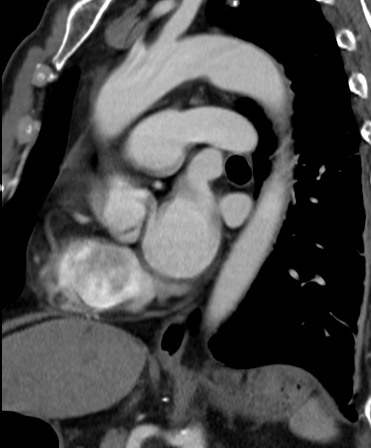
CT angiography, oblique sagittal view along the aortic arch.
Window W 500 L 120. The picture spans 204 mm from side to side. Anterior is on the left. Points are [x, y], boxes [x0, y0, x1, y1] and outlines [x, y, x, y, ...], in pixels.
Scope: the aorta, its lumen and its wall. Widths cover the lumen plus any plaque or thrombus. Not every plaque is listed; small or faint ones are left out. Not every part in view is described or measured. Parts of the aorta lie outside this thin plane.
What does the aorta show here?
Aorta from the ascending part to the descending thoracic part: outline [195, 37, 251, 46, 282, 71, 292, 98, 290, 195, 281, 199, 247, 283, 217, 317, 214, 297, 221, 274, 272, 181, 279, 154, 276, 120, 249, 93, 219, 86, 207, 75, 175, 84, 113, 134, 102, 129, 96, 111, 100, 92, 132, 50]
- finding: not aneurysmal, dissected or narrowed
- size: up to about 27 mm wide on this picture
- non-calcified wall material: outline [279, 71, 289, 81, 288, 90, 292, 98, 292, 115, 288, 119, 292, 156, 288, 197, 282, 196, 282, 183, 273, 181, 270, 175, 279, 154, 279, 140, 276, 138, 279, 133, 276, 131, 276, 120, 268, 114, 270, 110, 266, 105, 277, 108, 282, 104, 284, 94]